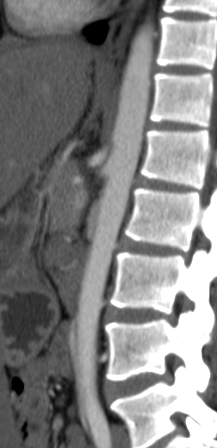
Sagittal CT angiography reformat of the abdominal aorta.
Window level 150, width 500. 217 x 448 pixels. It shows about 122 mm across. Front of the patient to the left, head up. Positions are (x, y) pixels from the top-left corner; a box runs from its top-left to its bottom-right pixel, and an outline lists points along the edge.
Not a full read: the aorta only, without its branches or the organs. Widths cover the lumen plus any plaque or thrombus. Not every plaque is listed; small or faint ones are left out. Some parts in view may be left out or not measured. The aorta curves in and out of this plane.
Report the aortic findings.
Aorta from the diaphragm to the abdominal part outline (146, 26) (154, 34) (150, 38) (145, 122) (97, 318) (95, 392) (100, 409) (84, 409) (75, 361) (81, 283) (92, 246) (93, 220) (106, 185) (101, 171) (111, 153) (126, 66) (132, 45): normal, greatest width here about 17 mm.